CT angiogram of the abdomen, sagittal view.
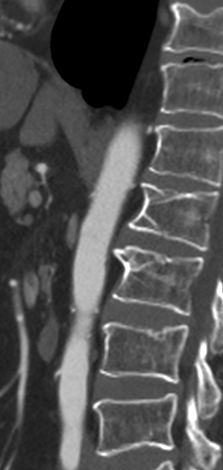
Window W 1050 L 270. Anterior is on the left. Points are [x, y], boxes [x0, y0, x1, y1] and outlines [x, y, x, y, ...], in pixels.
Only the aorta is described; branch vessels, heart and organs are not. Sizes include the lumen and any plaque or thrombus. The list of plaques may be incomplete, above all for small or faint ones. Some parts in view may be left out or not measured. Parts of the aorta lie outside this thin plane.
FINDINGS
Aorta from the diaphragm to the abdominal part outline [122, 131, 134, 136, 136, 158, 123, 191, 126, 200, 117, 206, 107, 238, 100, 292, 83, 337, 87, 369, 79, 438, 65, 438, 60, 370, 80, 316, 74, 283, 76, 256, 110, 148]: not aneurysmal, dissected or narrowed, cut off-center by this plane.
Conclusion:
No aneurysm, dissection or stenosis here.